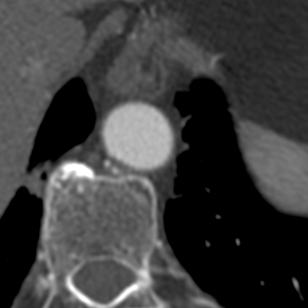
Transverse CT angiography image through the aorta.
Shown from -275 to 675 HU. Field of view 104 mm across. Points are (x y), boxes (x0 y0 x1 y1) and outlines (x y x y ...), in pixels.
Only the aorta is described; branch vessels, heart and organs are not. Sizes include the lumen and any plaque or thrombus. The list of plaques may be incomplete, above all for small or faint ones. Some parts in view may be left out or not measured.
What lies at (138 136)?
Contrast-filled lumen of the aorta.
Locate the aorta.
(104 104 169 167).
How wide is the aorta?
Short axis about 21 mm (oblique cut).
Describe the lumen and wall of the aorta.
Contrast-filled lumen: near 400 HU.
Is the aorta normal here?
No aneurysm, dissection or stenosis.